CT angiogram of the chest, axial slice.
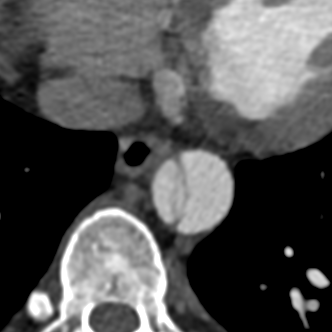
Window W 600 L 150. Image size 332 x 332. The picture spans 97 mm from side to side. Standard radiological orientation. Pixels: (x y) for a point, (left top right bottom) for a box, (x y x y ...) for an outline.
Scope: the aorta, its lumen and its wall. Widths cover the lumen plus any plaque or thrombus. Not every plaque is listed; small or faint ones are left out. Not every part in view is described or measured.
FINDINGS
Descending aorta (153 152 230 231): dissected, with a true and a false lumen, 24 x 23 mm. True lumen: outline (168 161 182 175 182 215 175 215 170 222 160 215 153 198 153 182), along the right wall, near 270 HU. False lumen: (207 188), along the left wall, about 280 HU.
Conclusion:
Dissection of the descending aorta.